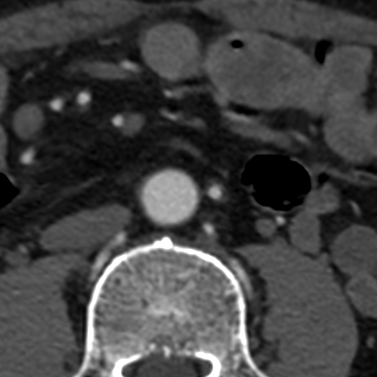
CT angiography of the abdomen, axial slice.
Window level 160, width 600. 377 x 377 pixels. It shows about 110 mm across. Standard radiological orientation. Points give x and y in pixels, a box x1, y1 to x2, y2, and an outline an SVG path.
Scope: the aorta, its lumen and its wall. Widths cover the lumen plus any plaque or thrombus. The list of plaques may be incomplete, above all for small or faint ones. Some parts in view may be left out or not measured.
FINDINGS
Abdominal aorta x1=145 y1=171 x2=194 y2=223: not aneurysmal, dissected or narrowed, about 15 mm across. Patent lumen: near 260 HU.
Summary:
No aneurysm, dissection or stenosis here.